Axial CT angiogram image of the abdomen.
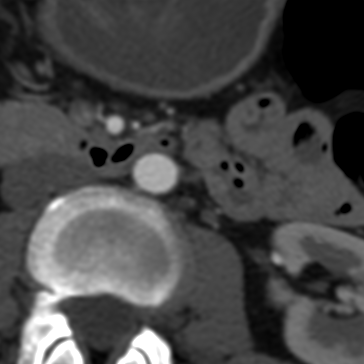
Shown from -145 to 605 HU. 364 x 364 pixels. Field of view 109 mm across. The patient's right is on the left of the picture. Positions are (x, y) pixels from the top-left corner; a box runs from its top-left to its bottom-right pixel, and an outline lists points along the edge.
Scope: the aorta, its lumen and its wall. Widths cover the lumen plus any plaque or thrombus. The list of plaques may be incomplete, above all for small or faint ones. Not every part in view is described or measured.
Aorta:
Abdominal aorta (136, 154)-(175, 191): not aneurysmal, dissected or narrowed, diameter about 12 mm.
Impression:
No aneurysm, dissection or stenosis here.